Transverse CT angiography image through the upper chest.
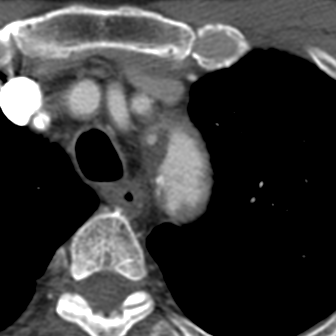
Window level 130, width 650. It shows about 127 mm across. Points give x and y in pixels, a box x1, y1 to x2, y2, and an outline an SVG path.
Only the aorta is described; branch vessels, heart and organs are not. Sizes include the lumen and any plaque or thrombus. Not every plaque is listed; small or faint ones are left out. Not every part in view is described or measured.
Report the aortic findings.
Aortic arch: outline M164 120L186 123L202 146L206 163V201L202 209L189 218H173L166 214L155 198L148 164V136Z
- finding: no aneurysm, dissection or stenosis
- size: cut lengthwise, about 21 mm wide
- patent lumen: outline M172 132L188 136L202 161L199 169L200 197L192 204L180 202L174 210L168 207V191L164 189L160 174Z
- non-calcified wall material: outline M164 120L186 123L199 140L202 151L196 149L188 135L172 131L160 172L153 173L148 164V144L155 140L152 129Z; outline M203 175L206 176V201L197 214L189 218H173L161 209L155 198V189L163 187L167 207L173 212L180 207V203L193 206L201 197L200 176Z